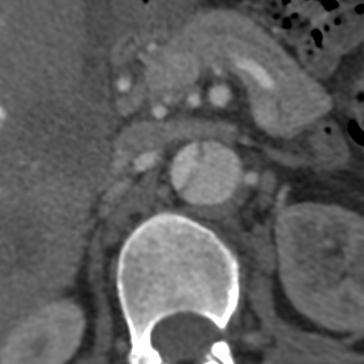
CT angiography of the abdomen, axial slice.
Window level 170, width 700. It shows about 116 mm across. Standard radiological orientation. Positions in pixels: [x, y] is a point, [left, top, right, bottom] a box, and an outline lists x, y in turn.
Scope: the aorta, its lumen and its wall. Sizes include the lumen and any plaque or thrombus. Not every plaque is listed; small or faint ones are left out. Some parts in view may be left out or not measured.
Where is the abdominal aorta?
[171, 143, 237, 202].
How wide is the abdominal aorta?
About 20 mm across.
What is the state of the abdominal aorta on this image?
Dissected, with a true and a false lumen.
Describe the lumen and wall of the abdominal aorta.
True lumen: [184, 165], on the right side, about 260 HU. False lumen: outline [205, 143, 216, 143, 237, 159, 235, 185, 221, 202, 190, 202, 184, 196, 205, 156], on the left side, about 210 HU.